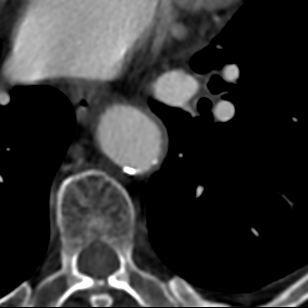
Axial CT angiogram image of the chest.
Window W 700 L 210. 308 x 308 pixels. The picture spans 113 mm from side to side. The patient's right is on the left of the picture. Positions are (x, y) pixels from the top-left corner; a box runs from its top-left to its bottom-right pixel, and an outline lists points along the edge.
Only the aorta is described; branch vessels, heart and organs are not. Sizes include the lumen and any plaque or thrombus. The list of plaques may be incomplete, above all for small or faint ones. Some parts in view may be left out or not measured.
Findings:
Descending aorta outline (113, 107) (135, 108) (152, 121) (160, 133) (160, 151) (156, 160) (141, 175) (124, 175) (121, 166) (102, 149) (99, 125) (102, 116): no aneurysm, dissection or stenosis, short axis about 21 mm (oblique cut). Lumen: near 290 HU. Calcified plaque: (130, 170), along the posterior wall.
IMPRESSION
No aneurysm, dissection or stenosis here. Atherosclerosis, with aortic wall calcification.